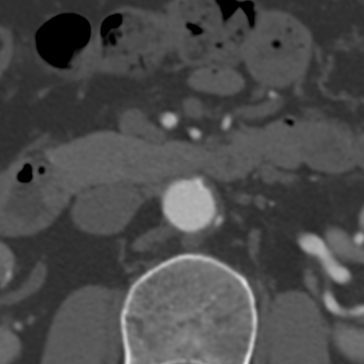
Transverse CT angiography image through the abdomen.
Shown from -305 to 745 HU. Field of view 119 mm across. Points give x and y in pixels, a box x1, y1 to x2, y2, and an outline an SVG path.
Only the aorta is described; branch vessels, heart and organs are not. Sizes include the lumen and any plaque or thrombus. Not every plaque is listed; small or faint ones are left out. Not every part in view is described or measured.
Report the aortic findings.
Abdominal aorta: x1=162 y1=172 x2=227 y2=235
- finding: single lumen, without aneurysm or stenosis
- size: about 19 mm wide, cut at a slant
- patent lumen: (x=188, y=205), about 410 HU